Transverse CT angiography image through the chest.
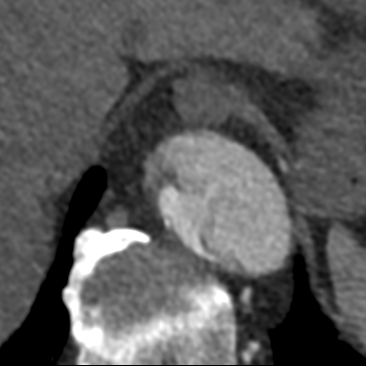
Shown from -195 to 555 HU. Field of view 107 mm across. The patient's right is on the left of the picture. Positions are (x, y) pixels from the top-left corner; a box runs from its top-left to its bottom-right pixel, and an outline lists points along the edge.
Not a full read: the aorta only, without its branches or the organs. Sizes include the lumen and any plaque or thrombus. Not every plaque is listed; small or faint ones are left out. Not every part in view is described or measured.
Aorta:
Descending aorta outline (183, 131) (213, 133) (237, 143) (271, 173) (283, 196) (287, 216) (287, 252) (276, 268) (247, 270) (210, 261) (196, 254) (155, 213) (143, 189) (143, 171) (155, 148): dissection, with two lumens, about 33 mm wide, cut at a slant. True lumen: outline (224, 180) (228, 181) (228, 196) (218, 206) (218, 220) (209, 224) (209, 236) (200, 235) (207, 251) (207, 256) (202, 257) (180, 238) (180, 230) (169, 212) (160, 211) (160, 191) (170, 185) (183, 193) (195, 193) (206, 182), on the right posterior side, about 290 HU. False lumen: (252, 225), near 260 HU. Non-calcified wall material: (153, 198), on the right side, near 40 HU.
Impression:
Dissection of the descending aorta.